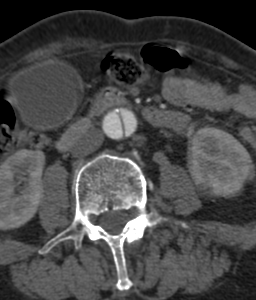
Axial CT angiography image of the abdomen.
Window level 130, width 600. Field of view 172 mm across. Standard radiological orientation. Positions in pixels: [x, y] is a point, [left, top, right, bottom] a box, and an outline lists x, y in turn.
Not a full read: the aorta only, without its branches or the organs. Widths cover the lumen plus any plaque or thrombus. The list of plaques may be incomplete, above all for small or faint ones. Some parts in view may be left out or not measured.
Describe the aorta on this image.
Abdominal aorta [104, 109, 135, 137]: dissected, with a true and a false lumen, 22 x 19 mm. True lumen: [113, 129], along the right wall. False lumen: [129, 121], along the left wall, near 250 HU.